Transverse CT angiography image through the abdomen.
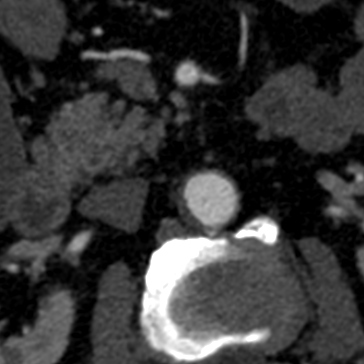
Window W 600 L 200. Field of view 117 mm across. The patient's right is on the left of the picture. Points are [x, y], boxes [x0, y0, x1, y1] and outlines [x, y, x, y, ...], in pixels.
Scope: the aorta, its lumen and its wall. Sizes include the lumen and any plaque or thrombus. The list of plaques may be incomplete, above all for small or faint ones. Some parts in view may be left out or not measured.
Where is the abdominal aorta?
Outline [196, 171, 223, 175, 236, 188, 236, 214, 224, 226, 196, 226, 177, 211, 177, 186].
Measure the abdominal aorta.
Diameter about 20 mm.
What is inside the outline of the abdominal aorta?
Patent lumen: [211, 198]. Non-calcified plaque or thrombus: outline [180, 183, 184, 184, 182, 197, 186, 207, 199, 220, 198, 225, 190, 224, 177, 211, 175, 192], along the right wall.
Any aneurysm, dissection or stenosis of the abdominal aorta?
Single lumen, without aneurysm or stenosis.